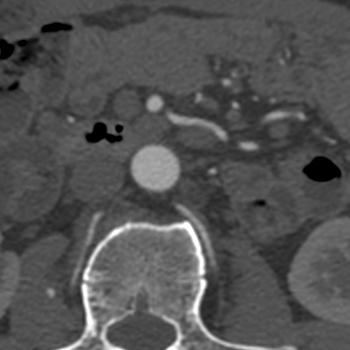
Axial CT angiogram image of the abdomen.
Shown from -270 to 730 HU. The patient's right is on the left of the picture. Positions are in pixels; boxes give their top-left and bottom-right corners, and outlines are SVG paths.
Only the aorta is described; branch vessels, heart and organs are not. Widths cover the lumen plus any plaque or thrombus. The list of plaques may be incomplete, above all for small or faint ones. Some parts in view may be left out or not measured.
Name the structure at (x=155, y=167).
Lumen of the abdominal aorta.
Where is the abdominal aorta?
Outline M145 147H162L176 158L179 170L169 187L152 189L136 180L131 166L136 154Z.
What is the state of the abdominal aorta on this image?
Single lumen, without aneurysm or stenosis.
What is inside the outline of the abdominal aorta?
Lumen: about 360 HU.